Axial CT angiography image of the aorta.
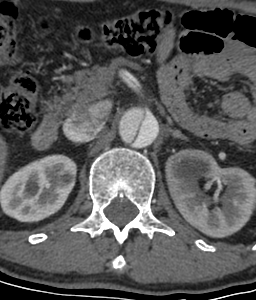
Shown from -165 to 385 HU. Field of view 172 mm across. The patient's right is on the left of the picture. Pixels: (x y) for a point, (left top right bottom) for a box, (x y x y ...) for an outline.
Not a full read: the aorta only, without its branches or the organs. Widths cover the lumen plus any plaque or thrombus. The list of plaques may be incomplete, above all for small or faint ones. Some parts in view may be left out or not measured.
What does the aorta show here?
Aorta outline (131 110 148 111 157 122 158 131 155 137 150 143 141 147 136 147 126 141 120 133 120 122 122 117): dissection, measuring 26 by 25 mm. True lumen: outline (131 110 140 110 143 112 135 134 129 142 126 141 120 133 120 130 124 129 120 128 120 122 122 117), on the right anterior side. False lumen: (148 130), along the left posterior wall, near 250 HU.